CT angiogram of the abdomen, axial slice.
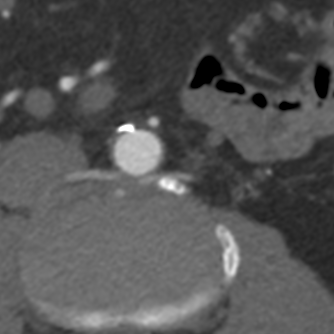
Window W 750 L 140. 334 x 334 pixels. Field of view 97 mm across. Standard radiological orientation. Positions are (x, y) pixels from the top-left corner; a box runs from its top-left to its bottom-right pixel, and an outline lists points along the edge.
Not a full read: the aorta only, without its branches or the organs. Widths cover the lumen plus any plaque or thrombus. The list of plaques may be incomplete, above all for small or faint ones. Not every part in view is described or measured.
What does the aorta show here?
Abdominal aorta (110, 122)-(159, 172): not aneurysmal, dissected or narrowed, measuring 16 by 13 mm. Patent lumen: (129, 152), near 320 HU. Wall calcification: (128, 127), on the anterior side.